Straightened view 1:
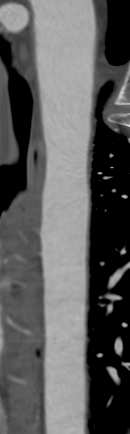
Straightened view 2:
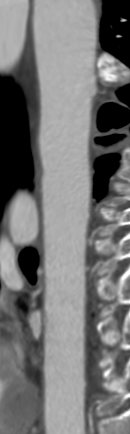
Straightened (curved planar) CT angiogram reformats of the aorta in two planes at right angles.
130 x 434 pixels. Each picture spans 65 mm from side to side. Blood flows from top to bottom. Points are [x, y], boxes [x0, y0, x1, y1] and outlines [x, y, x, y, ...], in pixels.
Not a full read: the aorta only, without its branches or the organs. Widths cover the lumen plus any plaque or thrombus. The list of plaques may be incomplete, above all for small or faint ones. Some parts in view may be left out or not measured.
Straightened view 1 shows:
Aorta from the ascending part to the descending thoracic part: [30, 0, 95, 433]
- finding: single lumen, without aneurysm or stenosis
- size: up to about 30 mm wide on this picture
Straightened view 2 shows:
Aorta from the ascending part to the descending thoracic part: [33, 0, 96, 433]
- finding: no aneurysm, dissection or stenosis
- size: greatest width here about 30 mm
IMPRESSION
No aneurysm, dissection or stenosis here.